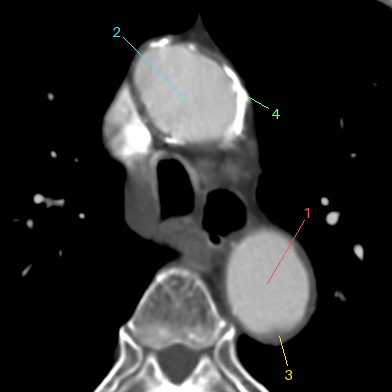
Axial CT angiogram image of the chest.
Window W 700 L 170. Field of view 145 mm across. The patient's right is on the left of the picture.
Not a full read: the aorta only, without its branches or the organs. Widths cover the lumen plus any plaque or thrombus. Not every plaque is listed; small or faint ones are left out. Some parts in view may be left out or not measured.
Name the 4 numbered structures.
1. Lumen of the descending thoracic aorta.
2. Lumen of the ascending aorta.
3. Non-calcified plaque or thrombus in the descending thoracic aorta.
4. Wall calcification in the ascending aorta.
Borderline calibre of the ascending aorta. Mild dilatation of the descending thoracic aorta. Atherosclerosis, with calcified and non-calcified wall material.